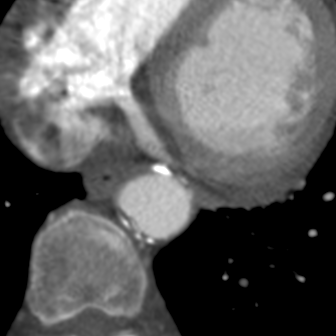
CT angiogram of the chest, axial slice.
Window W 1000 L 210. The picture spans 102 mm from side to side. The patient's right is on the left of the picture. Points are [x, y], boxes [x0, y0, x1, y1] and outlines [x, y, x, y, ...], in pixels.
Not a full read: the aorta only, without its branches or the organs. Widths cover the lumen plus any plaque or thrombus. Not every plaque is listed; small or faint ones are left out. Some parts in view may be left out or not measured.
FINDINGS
Descending thoracic aorta [117, 161, 197, 239]: not aneurysmal, dissected or narrowed, measuring 25 by 24 mm. Lumen: outline [144, 176, 153, 177, 154, 189, 162, 189, 161, 182, 172, 178, 188, 194, 184, 223, 177, 230, 166, 230, 163, 237, 146, 232, 134, 212, 126, 212, 119, 203, 126, 185]. Non-calcified plaque or thrombus: outline [142, 161, 149, 162, 153, 174, 122, 184, 126, 172], on the right anterior side. Calcified plaque: [161, 169], on the anterior side.
IMPRESSION
No aneurysm, dissection or stenosis here. Atherosclerosis, with calcified plaque and non-calcified plaque or thrombus.